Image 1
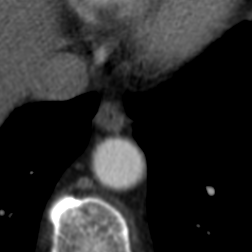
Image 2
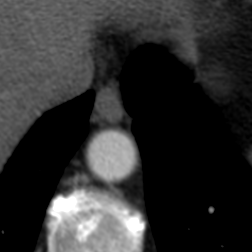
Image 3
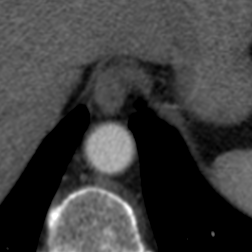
CT angiography of the aorta, axial stack going downward.
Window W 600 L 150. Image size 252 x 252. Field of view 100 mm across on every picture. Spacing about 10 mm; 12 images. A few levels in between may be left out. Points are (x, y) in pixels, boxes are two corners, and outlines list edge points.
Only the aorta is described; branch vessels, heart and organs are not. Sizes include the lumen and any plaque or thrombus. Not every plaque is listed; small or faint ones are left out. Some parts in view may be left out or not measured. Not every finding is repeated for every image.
Image 3. Aorta (83, 122)-(134, 173): no aneurysm, dissection or stenosis, measuring 21 by 21 mm. Patent lumen: (110, 148).
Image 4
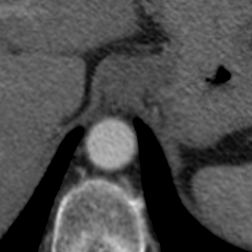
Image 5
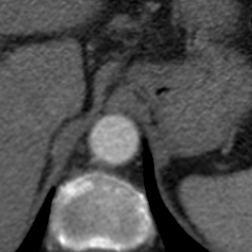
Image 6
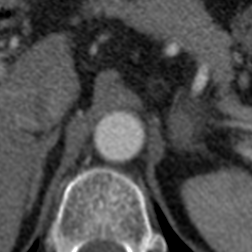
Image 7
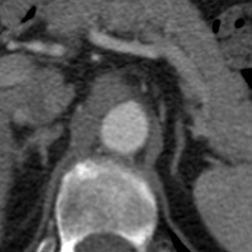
Image 7. Aorta (102, 102)-(146, 151): single lumen, without aneurysm or stenosis, measuring 21 by 18 mm.
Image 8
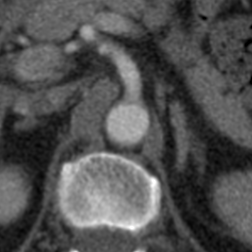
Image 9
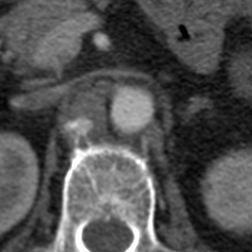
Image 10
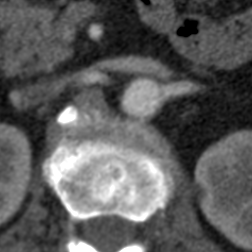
Image 10. Abdominal aorta (123, 80)-(161, 117): not aneurysmal, dissected or narrowed, 16 x 14 mm.
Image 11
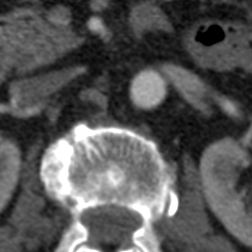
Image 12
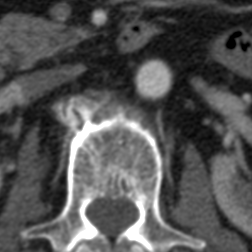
Image 11. Abdominal aorta (132, 71)-(163, 106): not aneurysmal, dissected or narrowed, 15 x 13 mm.
Summary:
No aneurysm, dissection or stenosis on these images. Atherosclerosis, with non-calcified plaque or thrombus.